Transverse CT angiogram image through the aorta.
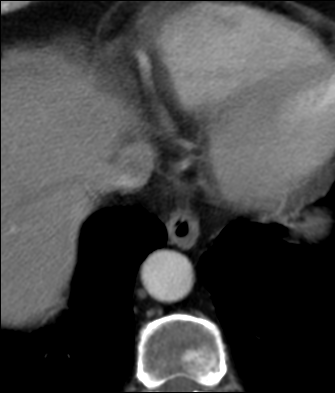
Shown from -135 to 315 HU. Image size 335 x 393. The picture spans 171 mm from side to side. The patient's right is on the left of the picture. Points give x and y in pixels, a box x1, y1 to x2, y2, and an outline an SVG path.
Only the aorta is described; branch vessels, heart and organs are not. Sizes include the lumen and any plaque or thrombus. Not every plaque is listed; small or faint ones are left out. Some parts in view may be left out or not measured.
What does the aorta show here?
[{"segment": "aorta", "location": "x1=143 y1=252 x2=190 y2=299", "finding": "single lumen, without aneurysm or stenosis", "size": "26 x 24 mm", "lumen": "near 180 HU"}]